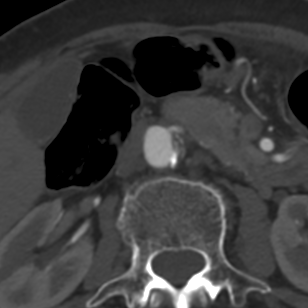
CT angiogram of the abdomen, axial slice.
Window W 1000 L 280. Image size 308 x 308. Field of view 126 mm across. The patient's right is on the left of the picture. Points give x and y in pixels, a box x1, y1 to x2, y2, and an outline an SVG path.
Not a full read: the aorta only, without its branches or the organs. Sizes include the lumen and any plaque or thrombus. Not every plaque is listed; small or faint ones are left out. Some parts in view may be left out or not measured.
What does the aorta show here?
Abdominal aorta: outline M154 127L173 130L180 139L181 157L173 167L153 164L146 157V135Z
- finding: not aneurysmal, dissected or narrowed
- size: measuring 17 by 15 mm
- lumen: (x=158, y=147), near 400 HU
- wall calcification: (x=173, y=160), along the left posterior wall